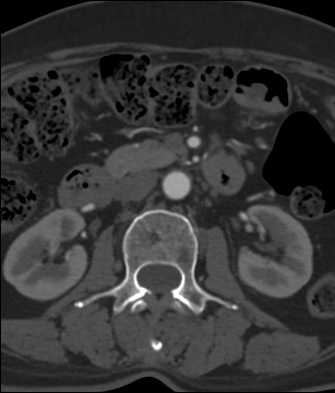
Axial CT angiogram image of the abdomen.
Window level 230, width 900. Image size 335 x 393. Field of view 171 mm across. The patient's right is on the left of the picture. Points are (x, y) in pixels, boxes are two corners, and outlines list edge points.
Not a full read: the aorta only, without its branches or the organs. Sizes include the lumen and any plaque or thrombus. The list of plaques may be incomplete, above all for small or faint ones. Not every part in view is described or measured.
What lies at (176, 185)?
Contrast-filled lumen of the abdominal aorta.
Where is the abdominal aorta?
(164, 172)-(189, 198).
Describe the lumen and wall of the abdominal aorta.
Contrast-filled lumen: near 350 HU.
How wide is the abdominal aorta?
14 x 13 mm.
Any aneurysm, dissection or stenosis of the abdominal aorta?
No aneurysm, dissection or stenosis.